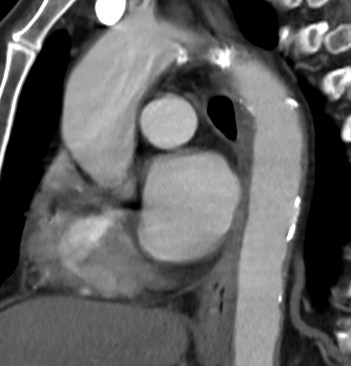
CT angiography, oblique sagittal view along the aortic arch.
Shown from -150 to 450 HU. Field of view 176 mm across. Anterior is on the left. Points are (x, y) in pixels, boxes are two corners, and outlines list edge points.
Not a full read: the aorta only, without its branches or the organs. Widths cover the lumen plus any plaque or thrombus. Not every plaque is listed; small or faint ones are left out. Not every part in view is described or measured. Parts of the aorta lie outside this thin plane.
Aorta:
Aorta from the ascending part to the arch outline (143, 4) (153, 5) (152, 15) (157, 23) (162, 21) (189, 35) (194, 42) (187, 45) (190, 60) (182, 64) (168, 63) (137, 99) (129, 158) (77, 158) (64, 138) (69, 80) (113, 24) (122, 21) (129, 9) (138, 9): slightly wide in the ascending part (borderline), with no dissection or stenosis, greatest width here about 35 mm. Wall calcification: (180, 59).
Aorta from the arch to the diaphragm outline (216, 46) (226, 47) (230, 60) (256, 62) (298, 105) (304, 153) (296, 195) (302, 202) (281, 262) (271, 365) (235, 365) (238, 263) (251, 199) (254, 134) (234, 71) (201, 62) (200, 54): not aneurysmal, dissected or narrowed, greatest width here about 25 mm. Non-calcified plaque or thrombus: (252, 120). Wall calcification: (223, 61); (290, 234); (292, 102); (297, 201).
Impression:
Borderline calibre of the ascending aorta. Atherosclerosis, with calcified and non-calcified wall material.